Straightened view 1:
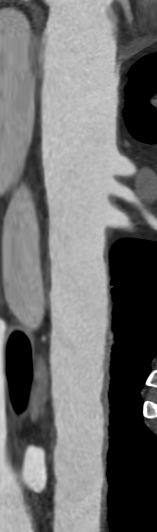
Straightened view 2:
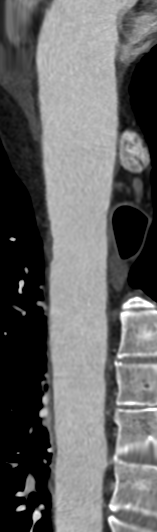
CT angiography: the aorta straightened along its center line, two perpendicular views.
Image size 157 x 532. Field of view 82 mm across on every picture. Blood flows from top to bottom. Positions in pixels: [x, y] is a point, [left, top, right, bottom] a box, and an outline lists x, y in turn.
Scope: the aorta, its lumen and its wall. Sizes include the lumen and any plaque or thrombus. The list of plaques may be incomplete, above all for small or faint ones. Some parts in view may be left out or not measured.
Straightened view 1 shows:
Aorta from the ascending part to the descending thoracic part: [42, 0, 134, 531]
- finding: mildly dilated in the arch
- size: greatest width here about 39 mm
- non-calcified plaque or thrombus: [54, 437]; [102, 516]; [103, 401]
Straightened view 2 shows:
Aorta from the ascending part to the descending thoracic part: [37, 0, 118, 531]
- finding: wider than usual in the ascending part and in the arch
- size: up to about 40 mm wide on this picture
- non-calcified plaque or thrombus: [48, 245]; [52, 412]
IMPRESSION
Mild dilatation of the ascending aorta and aortic arch. Non-calcified plaque or thrombus.